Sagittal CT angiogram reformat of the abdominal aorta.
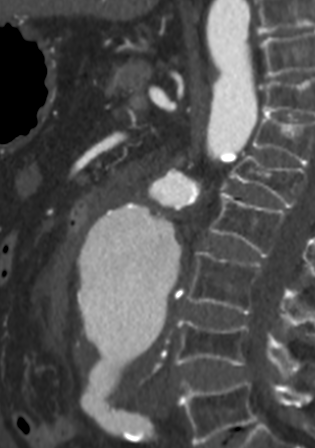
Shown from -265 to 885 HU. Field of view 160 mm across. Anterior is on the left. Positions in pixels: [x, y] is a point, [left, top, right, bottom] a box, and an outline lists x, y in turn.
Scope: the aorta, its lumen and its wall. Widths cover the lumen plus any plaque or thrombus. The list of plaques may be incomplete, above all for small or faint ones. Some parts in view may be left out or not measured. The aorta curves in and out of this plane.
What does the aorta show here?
Aorta from the descending thoracic part to the diaphragm outline [214, 0, 244, 0, 249, 9, 248, 19, 255, 21, 254, 27, 247, 28, 254, 30, 255, 34, 248, 34, 245, 41, 256, 99, 256, 120, 244, 145, 231, 162, 213, 159, 206, 147, 206, 129, 211, 117, 212, 85, 219, 74, 208, 50, 205, 26, 210, 6]: not aneurysmal, dissected or narrowed, up to about 23 mm wide on this picture. Non-calcified plaque or thrombus: [251, 32]; [252, 23]. Wall calcification: [230, 157].
Abdominal aorta outline [168, 171, 184, 173, 199, 184, 201, 192, 192, 190, 189, 199, 183, 199, 161, 180]: not aneurysmal, dissected or narrowed, only partly in this plane. Wall calcification: [194, 190].
Abdominal aorta outline [158, 178, 183, 200, 192, 191, 201, 193, 195, 204, 168, 217, 179, 228, 182, 274, 175, 293, 186, 307, 182, 320, 165, 346, 164, 365, 136, 386, 138, 394, 81, 404, 87, 378, 77, 367, 75, 336, 83, 314, 77, 258, 84, 229, 107, 205, 152, 200, 149, 186, 157, 186]: aneurysmal, greatest width here about 50 mm. Lumen: [129, 267], near 480 HU. Non-calcified plaque or thrombus: outline [77, 331, 81, 336, 85, 335, 99, 353, 99, 359, 89, 372, 86, 372, 83, 367, 77, 366, 79, 352, 77, 347, 79, 342, 75, 338]; outline [170, 292, 186, 308, 180, 313, 182, 319, 176, 320, 174, 329, 164, 338, 165, 346, 155, 354, 159, 360, 145, 377, 137, 378, 137, 389, 131, 399, 109, 399, 121, 370, 157, 339, 167, 317]; outline [137, 200, 155, 200, 159, 211, 151, 214, 147, 210, 147, 206, 136, 203]. Wall calcification: [130, 206]; [164, 353]; [191, 199].